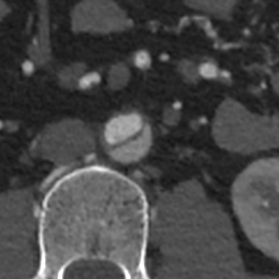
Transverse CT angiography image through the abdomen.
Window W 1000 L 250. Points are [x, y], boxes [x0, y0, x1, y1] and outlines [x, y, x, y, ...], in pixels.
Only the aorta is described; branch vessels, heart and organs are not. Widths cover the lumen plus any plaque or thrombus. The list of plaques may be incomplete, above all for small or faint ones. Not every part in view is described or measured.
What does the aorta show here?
Abdominal aorta [98, 107, 150, 161]: dissection, with two lumens. True lumen: outline [130, 114, 140, 118, 140, 128, 120, 142, 108, 143, 105, 140, 107, 123, 112, 118], on the right anterior side, about 390 HU. False lumen: outline [146, 126, 150, 128, 150, 137, 145, 151, 128, 161, 114, 158, 113, 152, 117, 148, 142, 139], on the left posterior side, about 260 HU. Non-calcified plaque or thrombus: [101, 134], on the right side; [140, 113], along the left anterior wall.